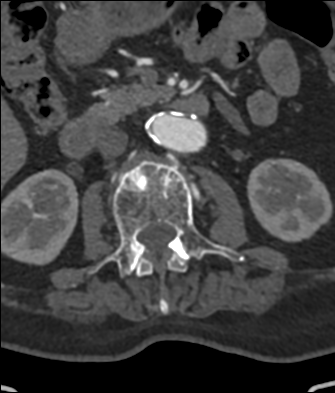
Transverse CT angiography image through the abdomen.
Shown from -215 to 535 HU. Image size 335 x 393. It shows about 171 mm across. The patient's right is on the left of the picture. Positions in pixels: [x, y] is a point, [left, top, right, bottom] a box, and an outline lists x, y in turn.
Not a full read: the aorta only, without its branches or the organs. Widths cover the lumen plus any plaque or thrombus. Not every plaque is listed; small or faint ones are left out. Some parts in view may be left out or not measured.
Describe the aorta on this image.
Abdominal aorta: outline [171, 111, 187, 117, 194, 117, 201, 125, 205, 139, 196, 150, 177, 150, 168, 146, 160, 146, 145, 130, 145, 122, 153, 114, 168, 114]
- finding: not aneurysmal, dissected or narrowed
- size: short axis about 19 mm (oblique cut)
- contrast-filled lumen: outline [165, 115, 192, 122, 195, 126, 201, 125, 205, 133, 203, 143, 196, 150, 177, 150, 165, 146, 160, 135, 153, 131, 153, 124]
- wall calcification: [155, 138], on the right side; [193, 117], on the left anterior side